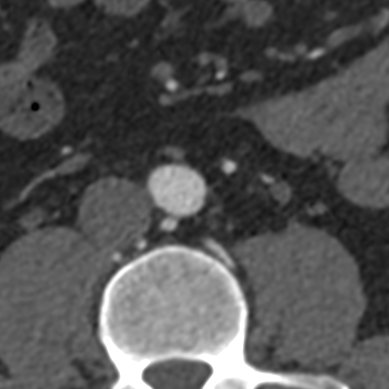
CT angiography of the abdomen, axial slice.
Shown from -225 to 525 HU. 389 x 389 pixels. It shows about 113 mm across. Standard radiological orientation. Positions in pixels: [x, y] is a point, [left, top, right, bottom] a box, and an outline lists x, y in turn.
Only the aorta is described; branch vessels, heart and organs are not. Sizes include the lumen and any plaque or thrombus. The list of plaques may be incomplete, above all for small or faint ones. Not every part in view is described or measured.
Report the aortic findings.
[{"segment": "abdominal aorta", "location": "outline [165, 166, 186, 168, 203, 181, 200, 204, 193, 211, 174, 213, 155, 199, 151, 178]", "finding": "normal", "size": "about 14 mm wide, cut at a slant", "patent lumen": "near 300 HU"}]